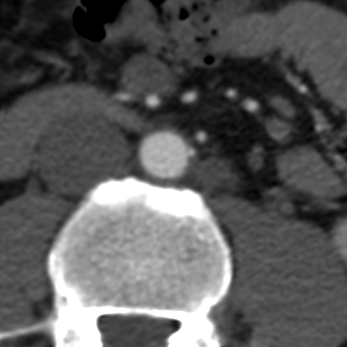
CT angiogram of the abdomen, axial slice.
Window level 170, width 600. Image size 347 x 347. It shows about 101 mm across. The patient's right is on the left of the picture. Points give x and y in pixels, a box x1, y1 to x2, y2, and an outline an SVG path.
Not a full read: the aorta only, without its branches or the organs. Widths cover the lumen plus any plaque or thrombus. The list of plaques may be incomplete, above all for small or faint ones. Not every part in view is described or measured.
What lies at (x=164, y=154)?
Contrast-filled lumen of the abdominal aorta.
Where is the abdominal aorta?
x1=139 y1=127 x2=195 y2=179.
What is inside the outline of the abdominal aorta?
Contrast-filled lumen: (x=164, y=154).
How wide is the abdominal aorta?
About 16 mm across.
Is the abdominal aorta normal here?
No aneurysm, dissection or stenosis.